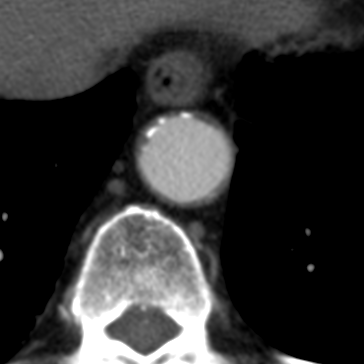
Transverse CT angiography image through the chest.
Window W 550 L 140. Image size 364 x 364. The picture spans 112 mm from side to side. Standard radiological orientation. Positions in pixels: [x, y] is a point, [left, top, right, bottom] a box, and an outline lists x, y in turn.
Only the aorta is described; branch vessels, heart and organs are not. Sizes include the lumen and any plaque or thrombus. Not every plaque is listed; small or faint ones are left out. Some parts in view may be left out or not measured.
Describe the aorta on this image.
Descending aorta outline [180, 113, 190, 113, 219, 131, 230, 151, 228, 175, 208, 197, 190, 202, 177, 202, 160, 193, 140, 167, 146, 131, 162, 118, 175, 118]: not aneurysmal, dissected or narrowed, about 27 mm across. Patent lumen: near 240 HU. Calcified plaque: [150, 133], on the right anterior side; [185, 115], on the anterior side.